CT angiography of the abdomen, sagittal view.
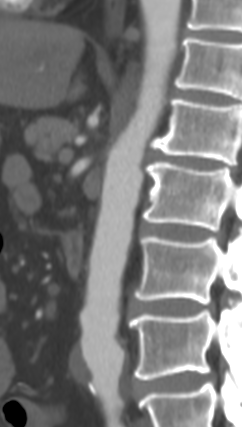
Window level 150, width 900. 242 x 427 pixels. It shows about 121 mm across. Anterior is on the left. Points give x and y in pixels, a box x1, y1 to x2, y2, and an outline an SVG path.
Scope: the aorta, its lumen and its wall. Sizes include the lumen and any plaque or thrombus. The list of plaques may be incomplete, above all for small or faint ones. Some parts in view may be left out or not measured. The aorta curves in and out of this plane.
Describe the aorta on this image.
Aorta from the descending thoracic part to the abdominal part outline M138 0L184 2L182 14L177 15L175 23L174 49L163 76L161 108L144 141L138 165L141 179L132 210L125 259L117 262L91 254L109 154L137 113L147 72L149 31Z: single lumen, without aneurysm or stenosis, cut off-center by this plane.
Abdominal aorta x1=67 y1=255 x2=128 y2=399: aneurysmal dilatation, greatest width here about 27 mm. Patent lumen: outline M92 255L123 264L119 278L117 322L113 336L123 351V361L116 387L118 399H102L95 391L91 384L93 373L83 356L81 313L87 304Z. Non-calcified plaque or thrombus: outline M79 342L82 356L92 373V381L86 386L79 383L68 357Z; outline M124 360L127 361L124 370L127 376L123 382L125 398L121 399L117 387Z; (x=123, y=346). Wall calcification: (x=92, y=388).